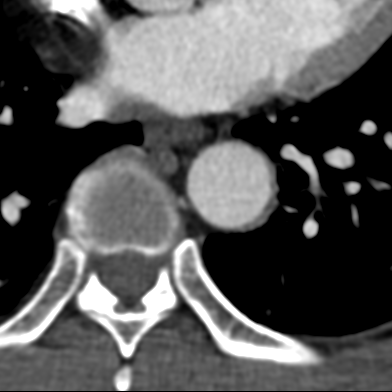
Axial CT angiography image of the chest.
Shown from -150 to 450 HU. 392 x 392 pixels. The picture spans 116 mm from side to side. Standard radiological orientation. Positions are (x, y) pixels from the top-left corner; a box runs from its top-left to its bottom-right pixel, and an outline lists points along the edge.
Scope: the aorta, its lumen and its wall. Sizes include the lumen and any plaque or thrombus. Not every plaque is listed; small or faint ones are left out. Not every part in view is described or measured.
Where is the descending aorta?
(190, 146)-(268, 226).
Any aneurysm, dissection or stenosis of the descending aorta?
Not aneurysmal, dissected or narrowed.
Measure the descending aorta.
Diameter about 24 mm.
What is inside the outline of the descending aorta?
Patent lumen: about 280 HU.